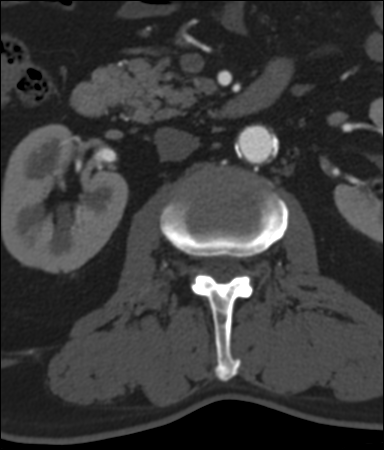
Axial CT angiography image of the abdomen.
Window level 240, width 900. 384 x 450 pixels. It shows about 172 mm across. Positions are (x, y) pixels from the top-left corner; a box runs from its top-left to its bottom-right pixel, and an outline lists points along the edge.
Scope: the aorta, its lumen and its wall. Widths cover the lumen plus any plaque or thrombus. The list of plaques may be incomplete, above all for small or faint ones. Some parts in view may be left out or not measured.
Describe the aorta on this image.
Abdominal aorta (234, 123)-(278, 165): not aneurysmal, dissected or narrowed, about 20 mm across. Lumen: outline (252, 126) (265, 128) (270, 135) (269, 155) (259, 162) (247, 159) (240, 146) (240, 135), near 430 HU. Non-calcified plaque or thrombus: (241, 158), on the right posterior side, about 50 HU. Calcified plaque: (275, 141), on the left side.